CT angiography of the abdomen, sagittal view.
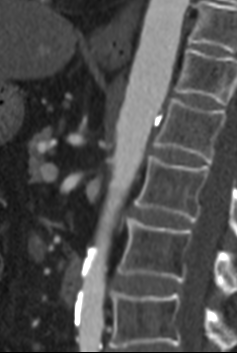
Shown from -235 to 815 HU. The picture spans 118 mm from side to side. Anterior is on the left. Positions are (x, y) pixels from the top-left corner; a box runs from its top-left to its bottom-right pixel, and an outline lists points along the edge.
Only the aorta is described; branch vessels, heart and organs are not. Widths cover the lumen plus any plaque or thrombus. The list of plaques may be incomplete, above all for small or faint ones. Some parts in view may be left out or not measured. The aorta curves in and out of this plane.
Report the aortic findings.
Aorta from the descending thoracic part to the abdominal part outline (148, 0) (191, 0) (192, 12) (161, 120) (109, 231) (101, 344) (98, 351) (80, 351) (74, 322) (83, 284) (79, 271) (88, 249) (99, 244) (114, 169) (107, 156) (115, 152) (115, 126): not aneurysmal, dissected or narrowed, greatest width here about 22 mm. Non-calcified wall material: (183, 32); (185, 20). Calcified plaque: (78, 306); (86, 266); (99, 346); (157, 120).